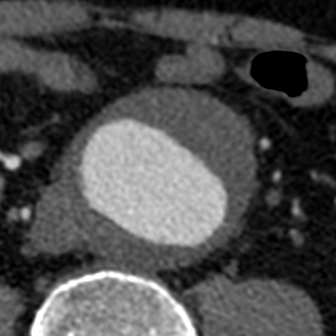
Transverse CT angiogram image through the abdomen.
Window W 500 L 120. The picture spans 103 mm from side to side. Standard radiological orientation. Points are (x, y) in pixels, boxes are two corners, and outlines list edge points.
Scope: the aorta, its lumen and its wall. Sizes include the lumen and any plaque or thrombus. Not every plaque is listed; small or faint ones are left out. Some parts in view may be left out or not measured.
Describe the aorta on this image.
Abdominal aorta outline (151, 88) (195, 90) (215, 97) (250, 128) (255, 144) (261, 185) (250, 194) (239, 225) (228, 240) (201, 256) (167, 262) (112, 258) (87, 240) (83, 224) (68, 199) (65, 161) (76, 133) (118, 97): aneurysmal, measuring 60 by 54 mm. Lumen: (154, 180). Non-calcified plaque or thrombus: (208, 129), nearly circumferential, near 40 HU.